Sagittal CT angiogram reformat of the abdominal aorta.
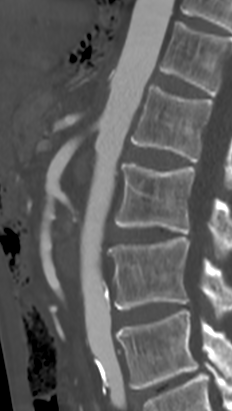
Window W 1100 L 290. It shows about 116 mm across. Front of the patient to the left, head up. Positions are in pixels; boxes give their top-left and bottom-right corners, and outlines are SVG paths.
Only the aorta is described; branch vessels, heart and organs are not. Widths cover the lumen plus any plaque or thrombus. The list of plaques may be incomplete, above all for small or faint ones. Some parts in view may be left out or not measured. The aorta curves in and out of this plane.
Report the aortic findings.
Aorta from the descending thoracic part to the abdominal part outline M138 0H173V3L154 66L142 87L115 160L110 198L100 228L96 265L111 299L108 313L110 338L118 371H96L93 367L96 357L84 343L88 332L81 275L83 232L95 178L100 122Z: single lumen, without aneurysm or stenosis, greatest width here about 18 mm. Calcified plaque: (x=102, y=371); (x=106, y=294).